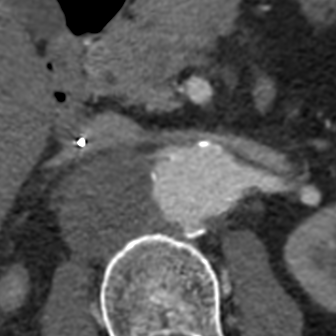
CT angiogram of the abdomen, axial slice.
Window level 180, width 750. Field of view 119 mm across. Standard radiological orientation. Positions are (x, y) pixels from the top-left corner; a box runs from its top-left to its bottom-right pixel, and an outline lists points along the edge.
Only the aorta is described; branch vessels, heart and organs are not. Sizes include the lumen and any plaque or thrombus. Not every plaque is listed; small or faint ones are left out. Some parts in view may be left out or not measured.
FINDINGS
Abdominal aorta (60, 141)-(245, 249): aneurysm, long axis about 68 mm. Contrast-filled lumen: (194, 187). Non-calcified plaque or thrombus: outline (104, 153) (128, 153) (148, 162) (147, 176) (153, 182) (152, 195) (166, 218) (178, 221) (179, 226) (173, 230) (148, 230) (125, 241) (117, 249) (93, 249) (78, 241) (60, 216) (60, 194) (78, 168). Wall calcification: (200, 231); (203, 144).
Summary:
Aneurysm of the abdominal aorta. Calcified and non-calcified wall material.